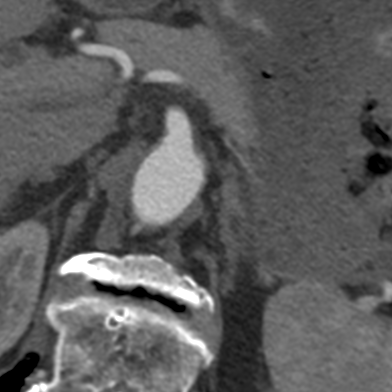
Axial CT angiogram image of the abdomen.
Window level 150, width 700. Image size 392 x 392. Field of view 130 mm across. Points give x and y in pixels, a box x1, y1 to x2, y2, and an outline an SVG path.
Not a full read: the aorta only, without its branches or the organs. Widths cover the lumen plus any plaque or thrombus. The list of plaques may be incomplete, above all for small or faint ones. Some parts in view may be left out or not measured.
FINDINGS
Abdominal aorta outline M161 141L184 145L202 159V184L196 197L174 219L166 223H145L132 206V182L145 157Z: no aneurysm, dissection or stenosis, about 22 mm wide, cut at a slant.
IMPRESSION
No aneurysm, dissection or stenosis here.